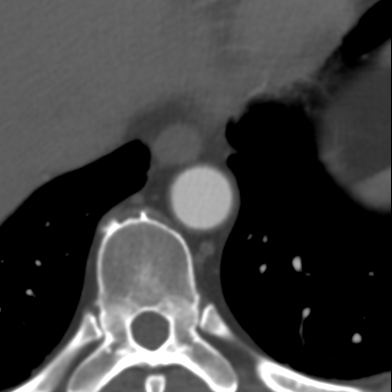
CT angiogram of the aorta, axial slice.
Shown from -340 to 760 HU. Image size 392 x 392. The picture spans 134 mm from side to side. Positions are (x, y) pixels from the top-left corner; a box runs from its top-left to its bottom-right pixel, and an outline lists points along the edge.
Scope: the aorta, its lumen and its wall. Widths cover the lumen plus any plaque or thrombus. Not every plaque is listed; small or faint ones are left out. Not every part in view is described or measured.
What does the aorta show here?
Aorta (171, 167)-(230, 227): single lumen, without aneurysm or stenosis, diameter about 21 mm.